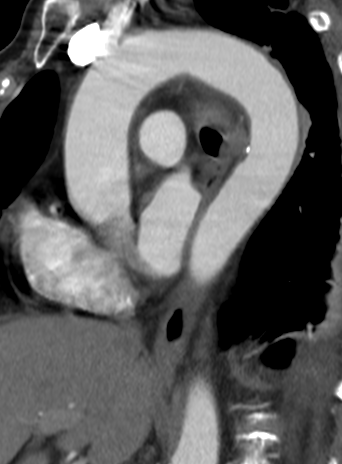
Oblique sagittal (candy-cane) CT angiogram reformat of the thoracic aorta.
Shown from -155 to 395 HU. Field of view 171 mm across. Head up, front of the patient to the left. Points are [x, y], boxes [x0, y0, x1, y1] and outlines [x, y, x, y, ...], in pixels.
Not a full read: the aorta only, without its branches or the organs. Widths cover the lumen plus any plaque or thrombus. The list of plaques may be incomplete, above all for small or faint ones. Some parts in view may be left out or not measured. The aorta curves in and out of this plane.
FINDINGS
Aorta from the ascending part to the descending thoracic part outline [144, 30, 207, 30, 240, 40, 278, 70, 299, 116, 298, 146, 284, 182, 206, 281, 212, 284, 196, 281, 190, 258, 203, 213, 250, 139, 250, 118, 233, 97, 192, 74, 177, 74, 136, 105, 126, 134, 127, 169, 94, 174, 65, 166, 67, 121, 98, 40]: single lumen, without aneurysm or stenosis, up to about 33 mm wide on this picture. Non-calcified wall material: [243, 156]. Calcified plaque: [248, 149].
Aorta from the descending thoracic part to the diaphragm [173, 380, 218, 463]: not aneurysmal, dissected or narrowed, greatest width here about 19 mm.
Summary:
No aneurysm, dissection or stenosis here. Atherosclerosis, with calcified plaque and non-calcified plaque or thrombus.